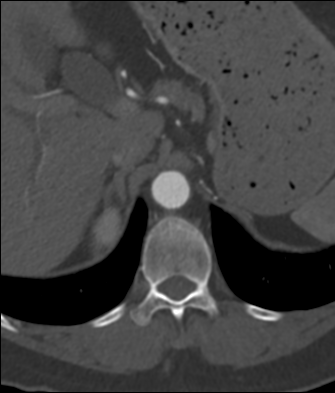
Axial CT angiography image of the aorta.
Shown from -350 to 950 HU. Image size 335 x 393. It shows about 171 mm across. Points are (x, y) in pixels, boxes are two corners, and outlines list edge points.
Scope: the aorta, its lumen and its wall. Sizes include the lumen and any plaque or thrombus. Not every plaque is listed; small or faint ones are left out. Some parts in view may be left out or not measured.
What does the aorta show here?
Aorta (152, 170)-(189, 207): not aneurysmal, dissected or narrowed, 20 x 19 mm.